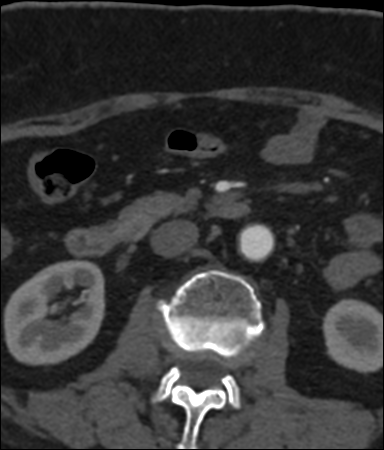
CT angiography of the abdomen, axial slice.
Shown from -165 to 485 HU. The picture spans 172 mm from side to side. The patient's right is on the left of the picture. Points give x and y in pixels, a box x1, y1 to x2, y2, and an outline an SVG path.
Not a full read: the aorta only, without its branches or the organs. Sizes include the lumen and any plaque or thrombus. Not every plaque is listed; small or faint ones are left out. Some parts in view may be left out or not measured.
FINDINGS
Abdominal aorta outline M253 227H262L270 235V248L261 257H249L242 250V234Z: single lumen, without aneurysm or stenosis, diameter about 14 mm. Lumen: near 280 HU.
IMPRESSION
No aneurysm, dissection or stenosis here.